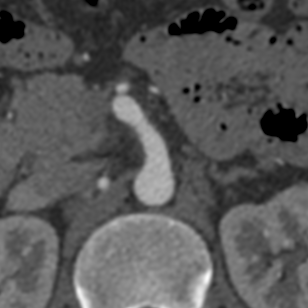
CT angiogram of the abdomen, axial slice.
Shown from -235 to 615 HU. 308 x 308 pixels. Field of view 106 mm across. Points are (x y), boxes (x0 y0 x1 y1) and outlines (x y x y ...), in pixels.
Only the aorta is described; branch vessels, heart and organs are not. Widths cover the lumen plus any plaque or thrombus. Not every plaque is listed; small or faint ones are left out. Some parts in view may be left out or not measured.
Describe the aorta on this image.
Abdominal aorta: outline (149 161 164 163 169 168 171 191 159 203 149 203 137 192 137 179)
- finding: no aneurysm, dissection or stenosis
- size: about 12 mm wide, cut at a slant